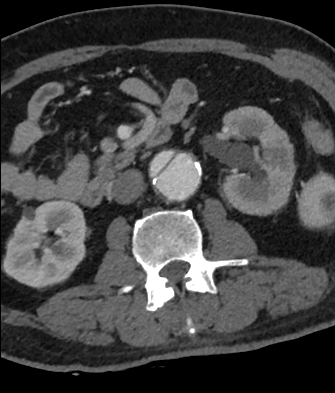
Axial CT angiography image of the abdomen.
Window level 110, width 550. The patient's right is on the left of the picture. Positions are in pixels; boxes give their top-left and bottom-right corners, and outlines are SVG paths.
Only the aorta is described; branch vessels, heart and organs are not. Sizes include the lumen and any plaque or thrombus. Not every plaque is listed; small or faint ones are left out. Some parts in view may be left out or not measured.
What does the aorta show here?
Abdominal aorta: x1=149 y1=151 x2=202 y2=201
- finding: dissection
- true lumen: outline M162 151H173L174 153L164 167L151 177V173L149 172L151 168L150 163Z, along the right anterior wall
- false lumen: outline M177 153H189L194 161L192 164L200 176L199 183L193 193L179 201L177 199L170 200L155 186V174L165 169V166L172 161L173 156Z, near 220 HU
- wall calcification: (x=154, y=181), along the right wall; (x=197, y=165), on the left side